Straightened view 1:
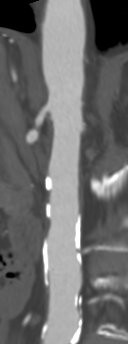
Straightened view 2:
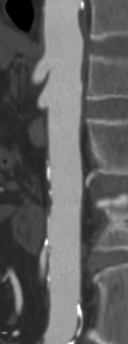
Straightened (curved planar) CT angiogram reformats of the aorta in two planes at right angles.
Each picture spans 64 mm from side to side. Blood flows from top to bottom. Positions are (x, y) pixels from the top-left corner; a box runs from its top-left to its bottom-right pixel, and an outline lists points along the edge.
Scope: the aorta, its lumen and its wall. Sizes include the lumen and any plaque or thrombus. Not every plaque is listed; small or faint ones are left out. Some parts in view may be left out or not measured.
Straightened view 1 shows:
Aorta from the descending thoracic part to the abdominal part (38, 0)-(86, 343): not aneurysmal, dissected or narrowed, greatest width here about 22 mm. Non-calcified wall material: outline (49, 120) (52, 122) (53, 136) (51, 150) (47, 151); (81, 184); (81, 204). Wall calcification: (45, 253); (48, 182); (48, 208); (76, 298); (76, 336); (77, 238).
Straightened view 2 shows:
Aorta from the descending thoracic part to the abdominal part (42, 0)-(87, 343): no aneurysm, dissection or stenosis, up to about 20 mm wide on this picture. Non-calcified wall material: (82, 19). Wall calcification: (46, 242); (49, 171); (79, 311).
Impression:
No aneurysm, dissection or stenosis here. Atherosclerosis, with calcified and non-calcified wall material.